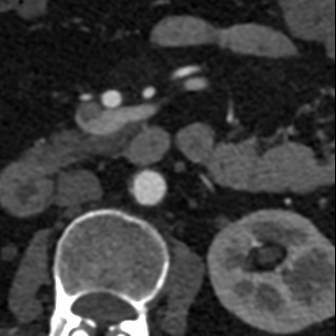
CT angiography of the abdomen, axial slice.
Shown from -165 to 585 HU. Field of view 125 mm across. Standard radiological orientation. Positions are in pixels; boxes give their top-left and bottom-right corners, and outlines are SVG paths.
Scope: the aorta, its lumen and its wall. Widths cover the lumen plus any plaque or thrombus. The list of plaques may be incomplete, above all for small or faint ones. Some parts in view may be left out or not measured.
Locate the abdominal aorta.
x1=133 y1=171 x2=164 y2=204.
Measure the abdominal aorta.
13 x 12 mm.
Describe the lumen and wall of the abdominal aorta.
Lumen: near 360 HU.
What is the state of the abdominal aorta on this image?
Single lumen, without aneurysm or stenosis.